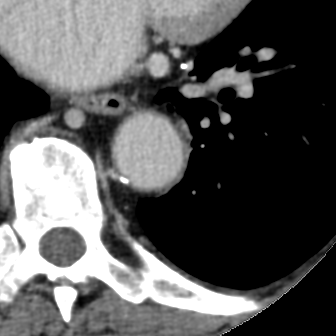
Axial CT image of the chest.
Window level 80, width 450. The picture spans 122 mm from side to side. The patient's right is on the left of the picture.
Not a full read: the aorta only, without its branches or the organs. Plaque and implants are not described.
In view: descending aorta.
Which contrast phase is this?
This is a venous-phase CT. The aortic blood measures about 170 HU.